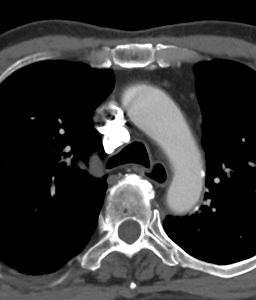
Transverse CT angiogram image through the upper chest.
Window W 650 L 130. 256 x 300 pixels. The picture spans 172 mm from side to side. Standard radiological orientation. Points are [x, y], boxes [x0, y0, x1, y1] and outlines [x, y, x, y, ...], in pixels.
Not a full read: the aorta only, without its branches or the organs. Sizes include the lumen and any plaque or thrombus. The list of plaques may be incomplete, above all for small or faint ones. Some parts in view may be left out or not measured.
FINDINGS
Aortic arch outline [136, 86, 157, 89, 173, 103, 198, 151, 204, 171, 199, 195, 189, 208, 182, 211, 173, 209, 168, 201, 168, 192, 175, 175, 169, 156, 145, 129, 131, 119, 128, 108, 123, 104, 125, 92]: single lumen, without aneurysm or stenosis, seen along its length, about 27 mm in width. Calcified plaque: [202, 173].
Summary:
No aneurysm, dissection or stenosis here. Atherosclerosis, with aortic wall calcification.